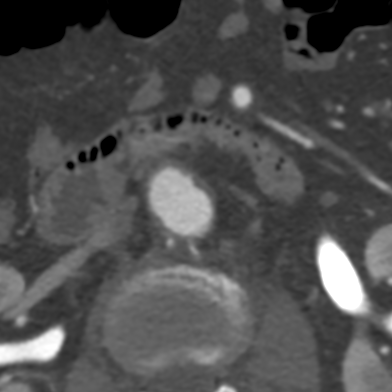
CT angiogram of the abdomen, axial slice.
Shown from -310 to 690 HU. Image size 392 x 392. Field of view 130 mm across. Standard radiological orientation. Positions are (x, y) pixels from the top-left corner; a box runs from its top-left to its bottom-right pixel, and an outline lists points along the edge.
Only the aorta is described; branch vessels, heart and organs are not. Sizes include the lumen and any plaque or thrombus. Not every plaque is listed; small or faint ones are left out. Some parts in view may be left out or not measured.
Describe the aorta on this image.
Abdominal aorta: outline (164, 168) (195, 172) (211, 192) (211, 219) (207, 229) (193, 241) (174, 241) (168, 228) (152, 211) (150, 182)
- finding: no aneurysm, dissection or stenosis
- size: short axis about 20 mm (oblique cut)
- non-calcified plaque or thrombus: (200, 183), on the left anterior side, near 50 HU